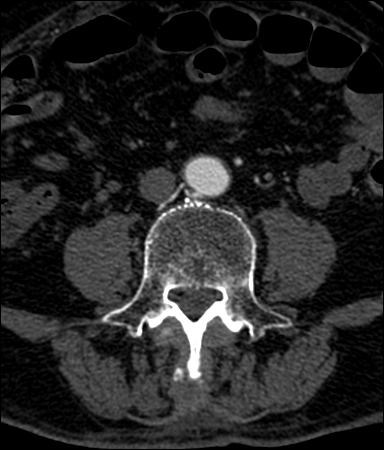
Axial CT angiography image of the abdomen.
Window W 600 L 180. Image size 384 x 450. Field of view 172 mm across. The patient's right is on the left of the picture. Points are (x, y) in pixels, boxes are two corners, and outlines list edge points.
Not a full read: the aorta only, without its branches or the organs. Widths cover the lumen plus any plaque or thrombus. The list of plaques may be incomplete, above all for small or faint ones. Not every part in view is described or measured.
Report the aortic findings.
Abdominal aorta: outline (198, 158) (216, 159) (224, 167) (227, 185) (218, 194) (200, 194) (186, 179) (186, 167)
- finding: no aneurysm, dissection or stenosis
- size: short axis about 16 mm (oblique cut)